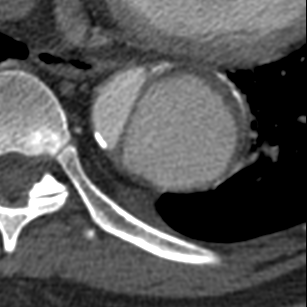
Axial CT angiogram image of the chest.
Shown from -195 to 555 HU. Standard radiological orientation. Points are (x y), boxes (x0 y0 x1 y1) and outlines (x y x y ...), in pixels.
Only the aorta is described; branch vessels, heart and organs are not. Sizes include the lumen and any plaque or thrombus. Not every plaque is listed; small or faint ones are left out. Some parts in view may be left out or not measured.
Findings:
Descending thoracic aorta (91 57 237 191): dissection. True lumen: (116 108), on the right anterior side, near 280 HU. False lumen: outline (181 75 193 75 202 80 228 108 235 122 235 149 225 170 207 184 164 190 140 173 126 168 123 153 137 121 137 108 141 106 144 91 153 82), on the left posterior side, about 210 HU. Wall calcification: (102 143), along the right wall.
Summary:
Dissection of the descending thoracic aorta. Calcified plaque.